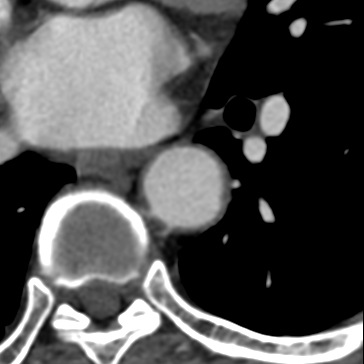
CT angiogram of the chest, axial slice.
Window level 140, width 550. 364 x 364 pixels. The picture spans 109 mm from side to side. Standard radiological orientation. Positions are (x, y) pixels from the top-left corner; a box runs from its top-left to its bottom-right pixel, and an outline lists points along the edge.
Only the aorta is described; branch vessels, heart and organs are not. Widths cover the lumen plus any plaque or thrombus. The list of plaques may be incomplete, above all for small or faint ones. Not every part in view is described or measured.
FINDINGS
Descending aorta (145, 148)-(229, 225): single lumen, without aneurysm or stenosis, about 25 mm across. Non-calcified plaque or thrombus: outline (221, 167) (227, 178) (229, 204) (225, 215) (211, 225) (209, 221) (221, 204), along the left wall, near 70 HU.
IMPRESSION
No aneurysm, dissection or stenosis here. Atherosclerosis, with non-calcified plaque or thrombus.